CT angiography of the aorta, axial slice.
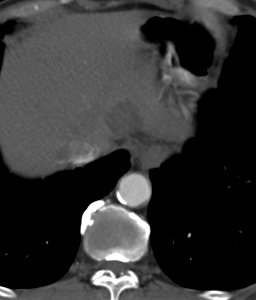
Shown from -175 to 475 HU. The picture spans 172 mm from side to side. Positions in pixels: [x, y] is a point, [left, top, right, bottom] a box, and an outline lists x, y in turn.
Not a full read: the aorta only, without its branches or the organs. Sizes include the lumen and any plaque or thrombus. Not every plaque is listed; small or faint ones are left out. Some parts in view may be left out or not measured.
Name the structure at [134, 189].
Patent lumen of the aorta.
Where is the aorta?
[116, 172, 150, 207].
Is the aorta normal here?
No aneurysm, dissection or stenosis.
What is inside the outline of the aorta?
Patent lumen: outline [131, 174, 142, 176, 146, 180, 150, 190, 147, 199, 132, 206, 123, 198, 119, 190, 122, 179], near 270 HU. Calcified plaque: [120, 199], on the right posterior side.
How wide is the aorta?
Measuring 24 by 23 mm.